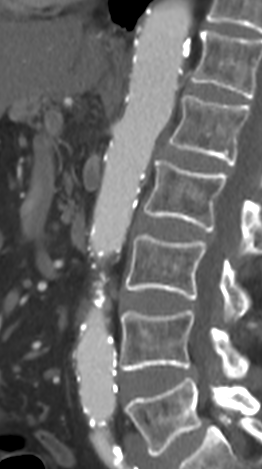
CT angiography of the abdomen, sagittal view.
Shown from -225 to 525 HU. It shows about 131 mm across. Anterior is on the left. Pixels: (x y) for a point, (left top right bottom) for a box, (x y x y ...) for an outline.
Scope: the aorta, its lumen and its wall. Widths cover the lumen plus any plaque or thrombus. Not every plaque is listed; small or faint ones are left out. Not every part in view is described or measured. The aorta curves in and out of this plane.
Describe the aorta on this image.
[{"segment": "aorta from the descending thoracic part to the abdominal part", "location": "outline (159 0 187 1 190 51 181 66 183 74 177 76 181 80 169 120 155 140 140 183 125 242 117 254 93 262 97 258 91 256 87 244 105 166 103 154 113 136 110 128 125 111 137 28 146 9)", "finding": "no dissection or stenosis seen; the true width is hard to judge on this cut", "size": "up to about 26 mm wide on this picture", "wall calcification": "(127 99); (135 203); (136 42); (142 176); (148 11); (186 52)"},
{"segment": "abdominal aorta", "location": "(73 273 117 439)", "finding": "single lumen, without aneurysm or stenosis", "size": "greatest width here about 22 mm", "lumen": "(95 365)", "wall calcification": "(83 327); (92 423); (98 303); (110 340); (114 372); (115 388)"}]